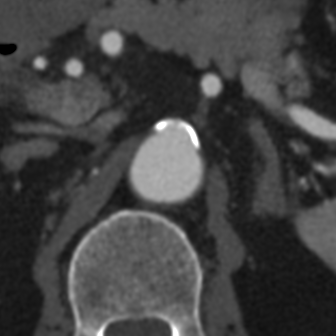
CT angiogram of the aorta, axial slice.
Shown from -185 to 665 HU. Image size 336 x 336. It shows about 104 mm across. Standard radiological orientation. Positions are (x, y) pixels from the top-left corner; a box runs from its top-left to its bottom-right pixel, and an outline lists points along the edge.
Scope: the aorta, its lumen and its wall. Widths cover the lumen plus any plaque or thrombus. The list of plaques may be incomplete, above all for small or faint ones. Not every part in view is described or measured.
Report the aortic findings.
Aorta outline (159, 120) (181, 120) (199, 131) (201, 183) (189, 197) (175, 203) (148, 201) (131, 183) (131, 161) (139, 144) (152, 134) (152, 127): no aneurysm, dissection or stenosis, about 25 mm across. Calcified plaque: (193, 136), along the anterior wall.